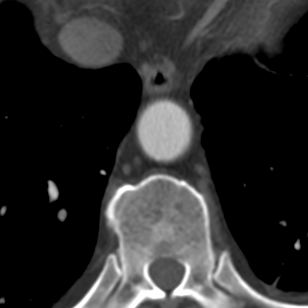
CT angiography of the chest, axial slice.
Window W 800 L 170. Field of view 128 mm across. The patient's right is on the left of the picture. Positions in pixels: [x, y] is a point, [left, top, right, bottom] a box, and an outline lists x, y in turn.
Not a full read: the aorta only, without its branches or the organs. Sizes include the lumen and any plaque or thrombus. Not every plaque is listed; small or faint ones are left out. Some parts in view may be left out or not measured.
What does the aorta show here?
Descending aorta [139, 102, 188, 158]: single lumen, without aneurysm or stenosis, measuring 24 by 21 mm.